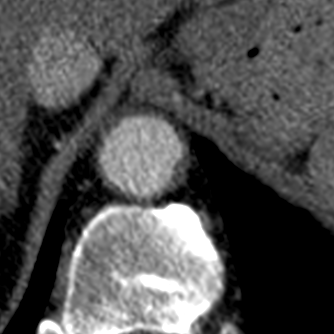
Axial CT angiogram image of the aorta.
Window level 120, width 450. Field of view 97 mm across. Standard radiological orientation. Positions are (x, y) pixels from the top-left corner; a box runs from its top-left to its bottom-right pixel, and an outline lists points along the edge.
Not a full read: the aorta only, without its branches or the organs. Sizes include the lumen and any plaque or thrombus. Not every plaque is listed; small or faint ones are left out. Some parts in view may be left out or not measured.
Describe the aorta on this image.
[{"segment": "aorta", "location": "(100, 116)-(184, 195)", "finding": "single lumen, without aneurysm or stenosis", "size": "25 x 23 mm", "contrast-filled lumen": "near 180 HU", "non-calcified plaque or thrombus": "(178, 167), on the left side, near 30 HU"}]